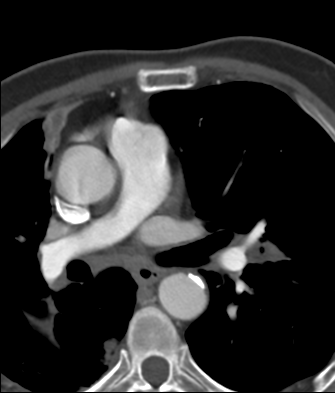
CT angiogram of the chest, axial slice.
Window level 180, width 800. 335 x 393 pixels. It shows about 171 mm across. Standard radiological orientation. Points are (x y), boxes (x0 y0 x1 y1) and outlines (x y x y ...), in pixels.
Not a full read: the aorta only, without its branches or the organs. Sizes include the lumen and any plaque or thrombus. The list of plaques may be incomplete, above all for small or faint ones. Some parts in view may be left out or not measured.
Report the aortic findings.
Ascending aorta outline (76 145 90 145 98 149 113 166 113 186 104 197 64 197 58 192 56 181 60 161 64 154): not aneurysmal, dissected or narrowed, short axis about 27 mm (oblique cut).
Descending aorta outline (179 270 191 271 196 274 202 280 206 290 205 305 189 319 171 315 162 305 159 297 161 282): single lumen, without aneurysm or stenosis, 25 x 24 mm. Wall calcification: (196 279), on the left anterior side.